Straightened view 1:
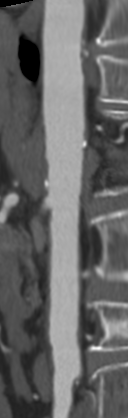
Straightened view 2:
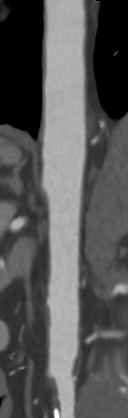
CT angiogram: the aorta straightened along its center line, two perpendicular views.
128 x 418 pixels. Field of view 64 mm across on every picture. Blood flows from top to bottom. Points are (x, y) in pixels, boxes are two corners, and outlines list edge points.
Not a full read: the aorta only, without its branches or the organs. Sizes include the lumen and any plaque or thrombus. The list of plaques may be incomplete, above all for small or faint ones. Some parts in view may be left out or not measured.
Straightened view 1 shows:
Aorta from the descending thoracic part to the abdominal part (42, 0)-(86, 417): not aneurysmal, dissected or narrowed, greatest width here about 20 mm. Wall calcification: (84, 144).
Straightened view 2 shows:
Aorta from the descending thoracic part to the abdominal part (42, 0)-(85, 417): not aneurysmal, dissected or narrowed, greatest width here about 21 mm. Non-calcified plaque or thrombus: (56, 403). Wall calcification: (56, 415).
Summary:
No aneurysm, dissection or stenosis here. Atherosclerosis, with calcified and non-calcified wall material.